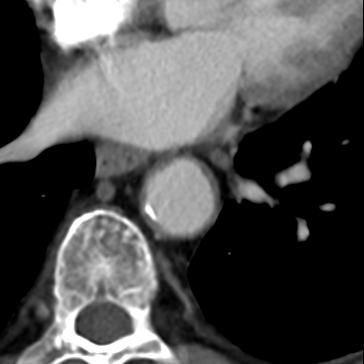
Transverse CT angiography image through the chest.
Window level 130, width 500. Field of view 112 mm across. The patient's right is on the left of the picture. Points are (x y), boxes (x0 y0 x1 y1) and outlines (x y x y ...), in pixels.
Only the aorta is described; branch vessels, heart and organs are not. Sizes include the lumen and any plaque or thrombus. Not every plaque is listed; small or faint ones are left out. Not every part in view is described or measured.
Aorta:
Descending aorta outline (171 154 201 158 219 187 222 213 193 238 166 238 142 214 140 187 153 167): single lumen, without aneurysm or stenosis, 26 x 25 mm. Contrast-filled lumen: (181 198), about 210 HU. Non-calcified wall material: (144 191), on the right side; (166 162), on the anterior side; (214 190), along the left wall. Calcified plaque: (148 209), on the right side.
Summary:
No aneurysm, dissection or stenosis here. Atherosclerosis, with calcified and non-calcified wall material.